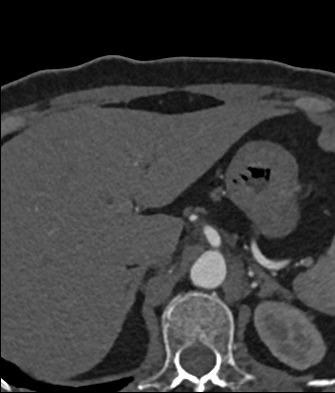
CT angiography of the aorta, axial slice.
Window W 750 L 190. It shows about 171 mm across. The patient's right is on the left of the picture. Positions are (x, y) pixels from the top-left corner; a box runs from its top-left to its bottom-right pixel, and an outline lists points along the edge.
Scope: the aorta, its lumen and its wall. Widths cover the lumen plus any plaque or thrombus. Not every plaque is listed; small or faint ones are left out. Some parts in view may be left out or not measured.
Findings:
Aorta (191, 253)-(224, 286): not aneurysmal, dissected or narrowed, measuring 19 by 16 mm.
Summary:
No aneurysm, dissection or stenosis here.